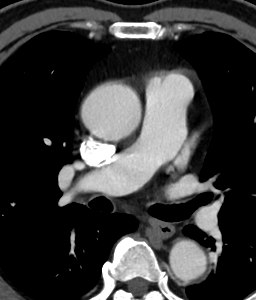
Transverse CT angiogram image through the chest.
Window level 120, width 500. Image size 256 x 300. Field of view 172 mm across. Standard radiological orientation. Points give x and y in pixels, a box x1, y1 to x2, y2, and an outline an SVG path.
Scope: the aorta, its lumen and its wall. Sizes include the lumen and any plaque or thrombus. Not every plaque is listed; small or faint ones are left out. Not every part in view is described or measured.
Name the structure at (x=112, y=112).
Lumen of the ascending aorta.
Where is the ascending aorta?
x1=82 y1=84 x2=140 y2=140.
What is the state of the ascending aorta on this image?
Borderline in width, below aneurysm size; no dissection or stenosis.
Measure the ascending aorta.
Diameter about 39 mm.
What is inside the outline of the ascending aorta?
Lumen: near 240 HU.
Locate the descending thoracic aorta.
x1=170 y1=241 x2=210 y2=281.
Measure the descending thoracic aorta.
About 28 mm across.
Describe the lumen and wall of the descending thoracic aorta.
Lumen: near 230 HU. Non-calcified wall material: (x=205, y=273), on the left side, near 40 HU.
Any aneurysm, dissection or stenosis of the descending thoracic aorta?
Not aneurysmal, dissected or narrowed.